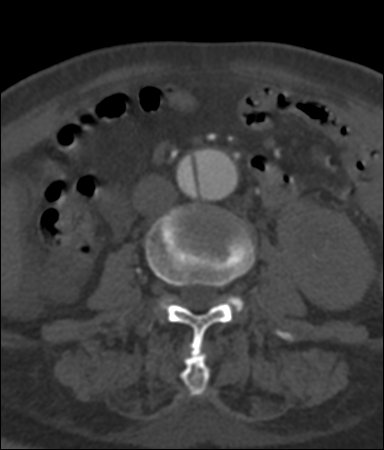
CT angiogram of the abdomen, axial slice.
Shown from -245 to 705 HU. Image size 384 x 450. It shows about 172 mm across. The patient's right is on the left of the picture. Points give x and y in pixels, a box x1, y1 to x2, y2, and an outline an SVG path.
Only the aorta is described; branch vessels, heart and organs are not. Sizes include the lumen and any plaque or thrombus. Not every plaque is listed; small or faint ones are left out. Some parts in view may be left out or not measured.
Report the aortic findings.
Abdominal aorta x1=177 y1=149 x2=236 y2=198: dissection, 28 x 22 mm. True lumen: outline M187 155L191 156L192 174L197 188L195 197L186 194L177 180V168Z, on the right side, about 280 HU. False lumen: outline M205 149L223 152L233 162L236 185L224 197H201L194 153Z, on the left side, about 240 HU.